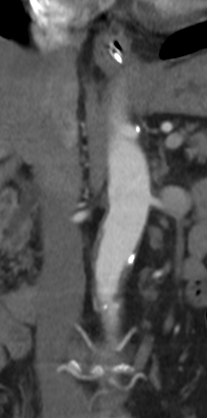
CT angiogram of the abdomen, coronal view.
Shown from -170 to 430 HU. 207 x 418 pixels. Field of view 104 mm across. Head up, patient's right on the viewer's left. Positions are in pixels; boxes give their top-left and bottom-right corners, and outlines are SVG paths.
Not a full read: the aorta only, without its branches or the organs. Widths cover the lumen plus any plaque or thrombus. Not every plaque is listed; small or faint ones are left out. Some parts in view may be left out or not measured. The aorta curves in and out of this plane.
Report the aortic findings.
Abdominal aorta outline M115 123L136 126V135L128 139L142 154L150 199L132 249L134 259L124 264L110 296L115 312L108 315V310L101 309L104 301L96 266L110 213L109 154Z: single lumen, without aneurysm or stenosis, up to about 20 mm wide on this picture. Wall calcification: (x=131, y=259).